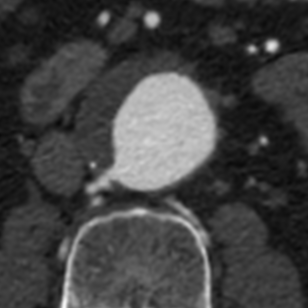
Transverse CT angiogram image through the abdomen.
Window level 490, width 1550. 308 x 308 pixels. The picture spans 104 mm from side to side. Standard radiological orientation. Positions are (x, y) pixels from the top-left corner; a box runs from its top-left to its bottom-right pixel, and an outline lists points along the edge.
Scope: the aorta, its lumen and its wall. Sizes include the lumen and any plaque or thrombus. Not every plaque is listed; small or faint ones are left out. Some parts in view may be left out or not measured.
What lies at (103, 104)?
Non-calcified wall material in the abdominal aorta.
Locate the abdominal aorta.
Outline (140, 55) (167, 57) (189, 67) (207, 85) (219, 117) (217, 142) (207, 164) (188, 183) (156, 195) (130, 193) (108, 183) (90, 165) (78, 133) (80, 107) (90, 85) (108, 67).
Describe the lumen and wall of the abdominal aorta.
Lumen: outline (159, 72) (184, 74) (203, 91) (215, 117) (215, 146) (200, 165) (178, 181) (160, 189) (130, 189) (122, 185) (114, 171) (112, 121) (134, 87) (143, 78). Non-calcified wall material: (103, 104), on the right anterior side, about 70 HU.
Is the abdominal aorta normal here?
Aneurysmal.
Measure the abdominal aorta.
Measuring 47 by 47 mm.